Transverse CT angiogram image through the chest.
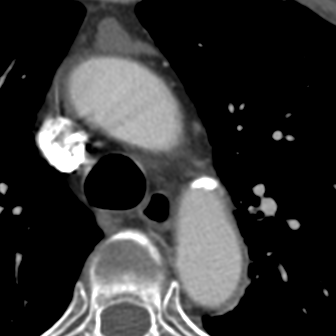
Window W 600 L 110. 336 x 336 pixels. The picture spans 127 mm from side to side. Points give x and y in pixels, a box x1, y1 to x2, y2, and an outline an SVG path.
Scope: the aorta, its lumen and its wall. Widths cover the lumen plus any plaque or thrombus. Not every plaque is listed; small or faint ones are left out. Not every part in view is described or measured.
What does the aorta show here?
Ascending aorta: outline M91 59L134 62L164 87L172 99L177 121L175 137L166 148H150L115 136L77 109L72 98V77Z
- finding: no aneurysm, dissection or stenosis
- size: short axis about 28 mm (oblique cut)
- patent lumen: about 230 HU
Descending thoracic aorta: outline M197 176H212L218 182L221 211L244 252V284L231 300L219 305L203 304L196 300L183 284L178 268L181 204L188 185Z
- finding: not aneurysmal, dissected or narrowed
- size: seen along its length, about 25 mm in width
- patent lumen: near 220 HU
- non-calcified plaque or thrombus: outline M241 259L244 260L246 278L240 291L232 297L231 292L240 277Z
- wall calcification: (x=206, y=182)